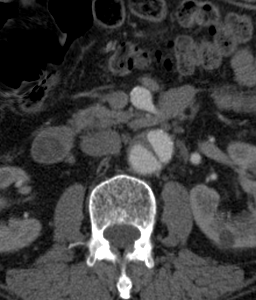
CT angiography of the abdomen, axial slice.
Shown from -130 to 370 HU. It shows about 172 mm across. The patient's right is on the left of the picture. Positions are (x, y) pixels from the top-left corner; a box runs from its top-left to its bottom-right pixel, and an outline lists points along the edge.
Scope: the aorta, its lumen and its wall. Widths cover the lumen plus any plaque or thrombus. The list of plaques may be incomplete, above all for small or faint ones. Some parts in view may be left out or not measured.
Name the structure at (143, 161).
False lumen of the abdominal aorta.
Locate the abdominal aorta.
(129, 130)-(172, 173).
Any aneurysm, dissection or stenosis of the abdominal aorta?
Dissection, with two lumens.
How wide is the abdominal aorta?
Measuring 33 by 26 mm.
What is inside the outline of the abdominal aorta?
True lumen: outline (157, 130) (159, 130) (160, 134) (166, 133) (172, 145) (170, 157) (165, 162) (156, 153) (147, 137) (150, 131), on the left anterior side. False lumen: (143, 161), along the right posterior wall, about 170 HU. Non-calcified wall material: outline (143, 133) (146, 133) (147, 140) (152, 146) (155, 155) (139, 143) (135, 144) (132, 148) (129, 147) (133, 140), on the right anterior side, near 50 HU.